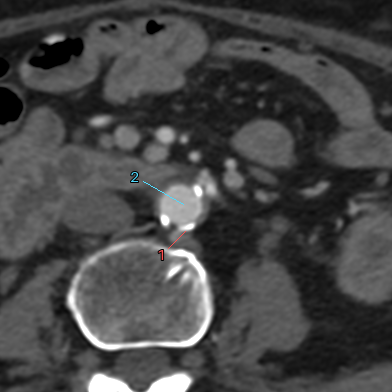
Transverse CT angiogram image through the abdomen.
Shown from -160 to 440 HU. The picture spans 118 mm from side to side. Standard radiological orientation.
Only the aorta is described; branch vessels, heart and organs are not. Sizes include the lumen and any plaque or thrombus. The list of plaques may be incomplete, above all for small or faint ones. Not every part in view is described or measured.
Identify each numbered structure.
1. Wall calcification in the abdominal aorta.
2. Lumen of the abdominal aorta.
No aneurysm, dissection or stenosis here. Atherosclerosis, with calcified plaque.